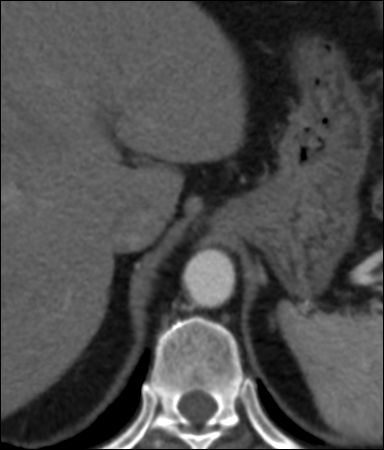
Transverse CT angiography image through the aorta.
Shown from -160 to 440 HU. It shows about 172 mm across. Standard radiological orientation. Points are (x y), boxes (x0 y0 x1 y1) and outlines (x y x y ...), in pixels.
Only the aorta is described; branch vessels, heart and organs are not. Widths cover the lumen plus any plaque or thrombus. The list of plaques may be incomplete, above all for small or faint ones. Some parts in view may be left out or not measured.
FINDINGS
Aorta (186 252 231 303): no aneurysm, dissection or stenosis, 23 x 20 mm.
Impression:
No aneurysm, dissection or stenosis here.